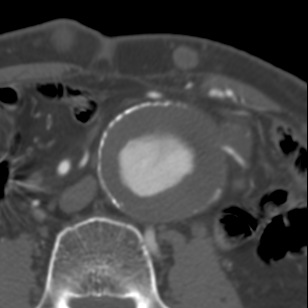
CT angiography of the abdomen, axial slice.
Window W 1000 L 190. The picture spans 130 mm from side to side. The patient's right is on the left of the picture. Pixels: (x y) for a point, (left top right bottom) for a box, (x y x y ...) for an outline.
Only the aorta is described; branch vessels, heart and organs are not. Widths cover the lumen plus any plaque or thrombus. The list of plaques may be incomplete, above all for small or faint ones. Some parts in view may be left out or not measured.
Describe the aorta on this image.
Abdominal aorta (96 101 226 220): aneurysmal, diameter about 53 mm. Patent lumen: outline (145 135 172 135 191 151 193 166 174 185 158 193 137 195 122 181 119 152 129 140). Non-calcified wall material: (209 159), near 30 HU.